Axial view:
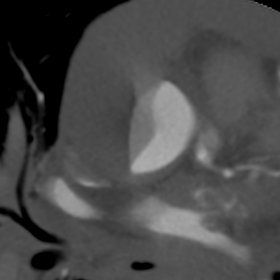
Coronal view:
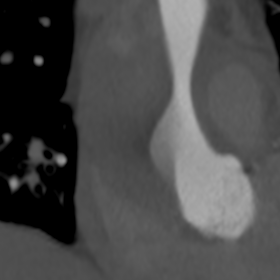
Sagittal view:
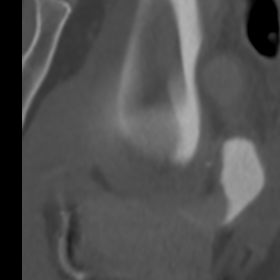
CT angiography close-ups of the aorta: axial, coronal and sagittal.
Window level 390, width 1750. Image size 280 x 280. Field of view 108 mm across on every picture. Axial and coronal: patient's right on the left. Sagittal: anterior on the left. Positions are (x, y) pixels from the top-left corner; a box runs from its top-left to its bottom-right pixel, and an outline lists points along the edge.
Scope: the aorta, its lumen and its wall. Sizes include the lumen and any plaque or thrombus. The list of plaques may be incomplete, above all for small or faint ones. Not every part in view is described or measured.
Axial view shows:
Ascending aorta outline (128, 57) (149, 59) (171, 71) (186, 89) (198, 128) (215, 136) (215, 143) (210, 149) (189, 150) (166, 175) (140, 184) (119, 182) (97, 170) (84, 156) (73, 122) (75, 101) (87, 79) (101, 66): dissection, with two lumens, measuring 51 by 47 mm. True lumen: outline (161, 80) (175, 85) (184, 94) (193, 108) (196, 128) (186, 148) (173, 161) (159, 170) (133, 175) (129, 164) (131, 132) (134, 122) (138, 120) (134, 117) (134, 110) (141, 94), on the left side, near 590 HU. False lumen: (105, 113), along the right wall, about 20 HU.
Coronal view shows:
Ascending aorta outline (121, 0) (217, 0) (195, 110) (212, 118) (205, 129) (216, 153) (236, 157) (254, 187) (212, 188) (205, 200) (212, 204) (203, 207) (250, 214) (168, 218) (168, 211) (117, 198) (107, 190) (121, 185) (83, 169) (94, 137) (89, 118) (77, 116) (77, 86) (91, 30) (112, 12) (91, 8): dissected, with a true and a false lumen, up to about 45 mm wide on this picture. True lumen: (186, 151). False lumen: (126, 82); (197, 74).
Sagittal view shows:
Ascending aorta outline (111, 0) (230, 0) (198, 95) (205, 134) (218, 151) (207, 160) (214, 168) (179, 197) (131, 197) (100, 181) (90, 162) (72, 158) (88, 154) (67, 140) (86, 135) (83, 97): dissection, with two lumens, up to about 45 mm wide on this picture. True lumen: (175, 132). False lumen: (119, 159); (210, 14).
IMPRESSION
Dissection of the ascending aorta. The ascending aorta is involved: Stanford type A.